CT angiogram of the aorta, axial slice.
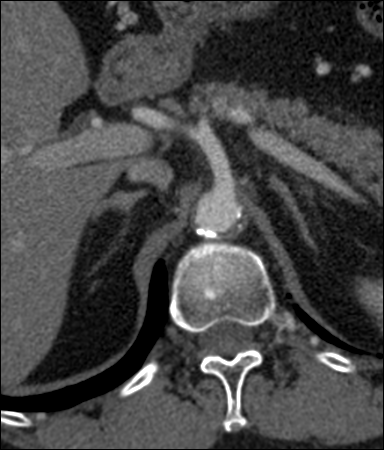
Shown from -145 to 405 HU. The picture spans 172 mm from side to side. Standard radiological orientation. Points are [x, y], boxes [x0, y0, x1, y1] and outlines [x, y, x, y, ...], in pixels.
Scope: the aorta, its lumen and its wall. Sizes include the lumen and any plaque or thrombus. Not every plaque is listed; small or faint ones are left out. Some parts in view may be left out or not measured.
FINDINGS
Aorta outline [215, 189, 231, 192, 245, 210, 242, 224, 228, 236, 203, 236, 195, 231, 192, 219, 194, 208]: not aneurysmal, dissected or narrowed, measuring 24 by 21 mm. Lumen: [216, 211]. Non-calcified wall material: [231, 230], on the left posterior side, near 50 HU. Wall calcification: [210, 234], on the right posterior side; [238, 215], on the left side.
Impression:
No aneurysm, dissection or stenosis here. Calcified and non-calcified wall material.